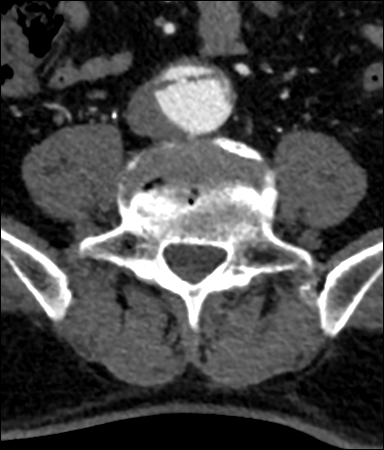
CT angiogram of the abdomen, axial slice.
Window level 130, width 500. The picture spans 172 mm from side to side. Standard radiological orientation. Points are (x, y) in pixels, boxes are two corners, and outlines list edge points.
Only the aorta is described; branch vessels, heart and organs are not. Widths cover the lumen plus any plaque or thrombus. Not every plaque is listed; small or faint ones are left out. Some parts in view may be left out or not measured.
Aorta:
Abdominal aorta (158, 66)-(228, 132): dissection, measuring 33 by 28 mm. True lumen: outline (179, 66) (203, 68) (204, 72) (167, 78) (167, 72), along the anterior wall, near 300 HU. False lumen: outline (198, 80) (219, 82) (224, 89) (228, 113) (215, 128) (190, 132) (174, 122) (162, 110) (158, 95) (168, 96) (173, 93) (173, 85) (179, 81) (195, 83), about 310 HU.
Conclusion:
Dissection of the abdominal aorta.